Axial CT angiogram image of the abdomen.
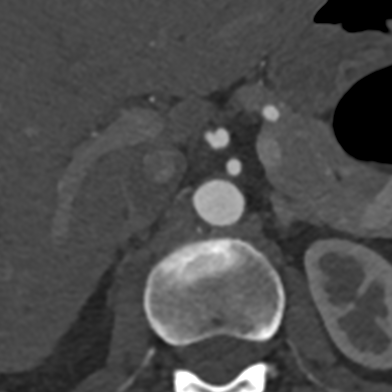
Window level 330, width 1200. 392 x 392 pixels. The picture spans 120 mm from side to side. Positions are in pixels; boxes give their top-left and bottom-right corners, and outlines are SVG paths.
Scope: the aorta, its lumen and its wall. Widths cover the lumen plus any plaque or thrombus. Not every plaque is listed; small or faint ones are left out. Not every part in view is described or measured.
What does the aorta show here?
Abdominal aorta: x1=196 y1=181 x2=241 y2=224
- finding: no aneurysm, dissection or stenosis
- size: measuring 15 by 13 mm
- lumen: near 500 HU